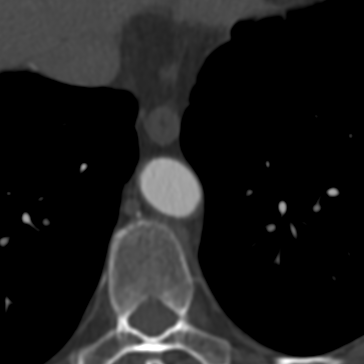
CT angiography of the chest, axial slice.
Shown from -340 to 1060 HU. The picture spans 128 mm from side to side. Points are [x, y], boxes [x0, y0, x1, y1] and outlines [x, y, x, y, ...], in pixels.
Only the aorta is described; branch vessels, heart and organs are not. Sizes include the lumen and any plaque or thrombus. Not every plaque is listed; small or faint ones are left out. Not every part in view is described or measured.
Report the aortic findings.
[{"segment": "descending aorta", "location": "[139, 157, 199, 215]", "finding": "not aneurysmal, dissected or narrowed", "size": "about 18 mm wide, cut at a slant"}]